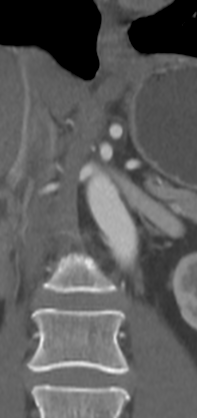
Coronal CT angiogram reformat of the abdominal aorta.
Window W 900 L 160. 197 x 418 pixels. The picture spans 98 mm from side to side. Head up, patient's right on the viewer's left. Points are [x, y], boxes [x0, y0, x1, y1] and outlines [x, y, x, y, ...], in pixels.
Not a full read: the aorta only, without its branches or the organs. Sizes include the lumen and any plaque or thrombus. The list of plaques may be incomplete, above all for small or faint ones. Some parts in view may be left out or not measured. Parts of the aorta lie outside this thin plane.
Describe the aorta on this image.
[{"segment": "abdominal aorta", "location": "outline [95, 175, 108, 178, 133, 225, 134, 252, 127, 262, 121, 262, 116, 257, 115, 249, 91, 209, 88, 192]", "finding": "normal", "size": "up to about 15 mm wide on this picture"}]